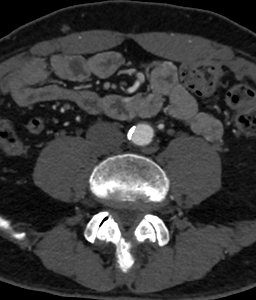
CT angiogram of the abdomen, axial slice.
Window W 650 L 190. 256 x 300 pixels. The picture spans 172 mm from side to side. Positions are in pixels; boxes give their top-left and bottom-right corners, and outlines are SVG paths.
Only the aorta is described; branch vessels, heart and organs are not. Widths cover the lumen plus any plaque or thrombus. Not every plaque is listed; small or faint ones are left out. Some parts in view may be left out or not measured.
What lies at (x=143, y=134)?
Patent lumen of the abdominal aorta.
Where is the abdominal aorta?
x1=127 y1=124 x2=153 y2=144.
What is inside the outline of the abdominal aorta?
Patent lumen: about 310 HU. Calcified plaque: (x=131, y=131), along the right wall.
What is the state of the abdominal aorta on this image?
Single lumen, without aneurysm or stenosis.
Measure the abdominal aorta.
Short axis about 14 mm (oblique cut).